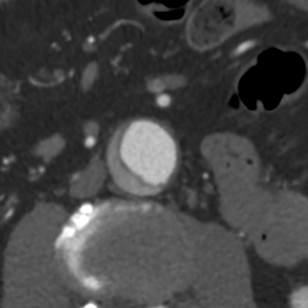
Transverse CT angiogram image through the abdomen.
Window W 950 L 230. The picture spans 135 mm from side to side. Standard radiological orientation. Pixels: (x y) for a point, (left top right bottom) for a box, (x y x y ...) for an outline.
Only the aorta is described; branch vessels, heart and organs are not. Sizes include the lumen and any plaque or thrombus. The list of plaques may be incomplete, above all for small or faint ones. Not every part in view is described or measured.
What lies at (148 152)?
True lumen of the abdominal aorta.
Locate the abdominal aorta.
(108 120 176 194).
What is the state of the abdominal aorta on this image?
Dissection, with two lumens.
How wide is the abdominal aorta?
About 31 mm across.
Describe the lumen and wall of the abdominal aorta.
True lumen: outline (135 120 156 123 175 144 176 160 173 171 156 191 142 188 131 180 125 174 130 170 119 157 122 136). False lumen: outline (110 152 119 169 131 181 145 189 147 194 132 193 116 182 108 162), on the right posterior side, about 230 HU.